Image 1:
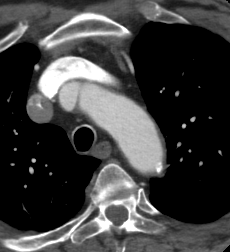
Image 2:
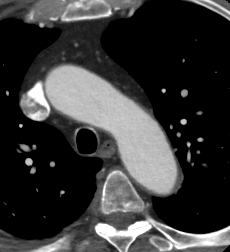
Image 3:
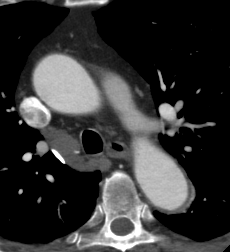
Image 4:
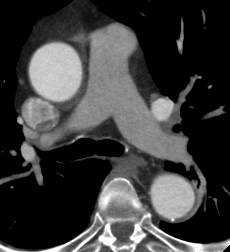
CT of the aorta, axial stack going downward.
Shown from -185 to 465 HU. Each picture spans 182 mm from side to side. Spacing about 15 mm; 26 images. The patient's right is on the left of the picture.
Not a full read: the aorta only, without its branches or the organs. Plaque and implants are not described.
Images 1-4 pass through the ascending aorta, aortic arch and descending thoracic aorta.
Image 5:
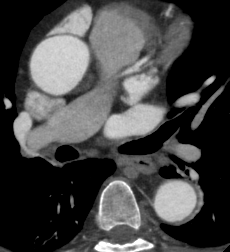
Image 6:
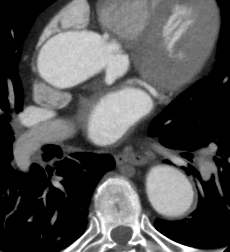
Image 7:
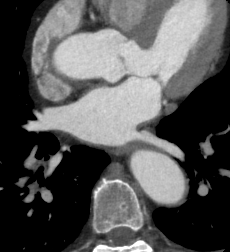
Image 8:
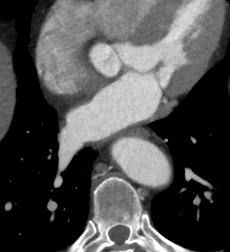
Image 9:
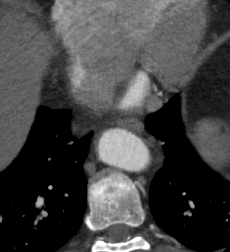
Images 5-9 pass through the ascending aorta and descending thoracic aorta.
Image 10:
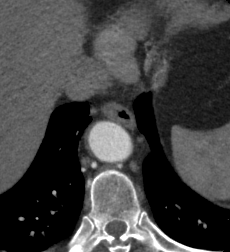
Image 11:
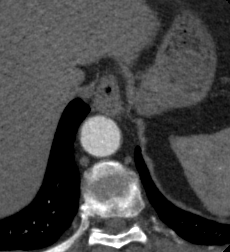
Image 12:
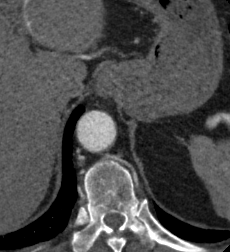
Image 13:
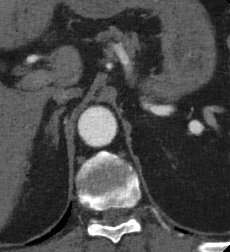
Images 10-13 pass through the descending thoracic aorta.
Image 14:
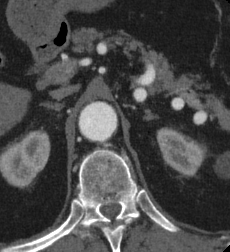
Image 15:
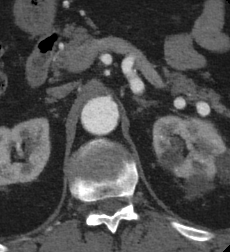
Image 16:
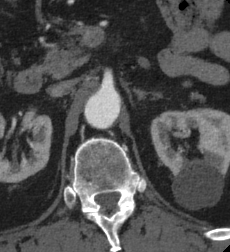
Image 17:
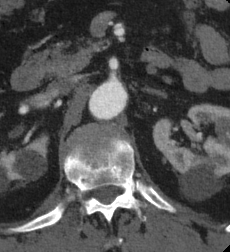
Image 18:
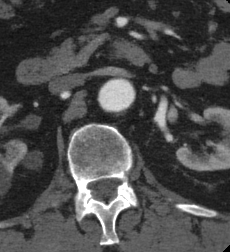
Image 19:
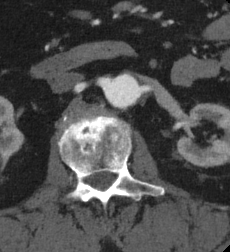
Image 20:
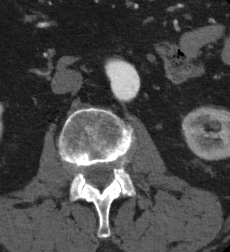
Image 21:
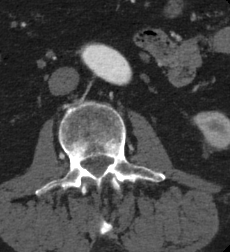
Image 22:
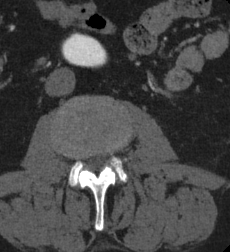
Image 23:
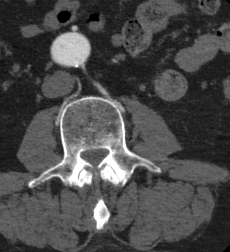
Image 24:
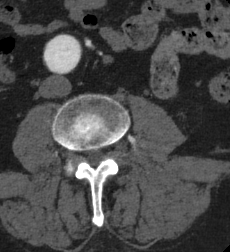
Images 22 to 24: abdominal aorta.
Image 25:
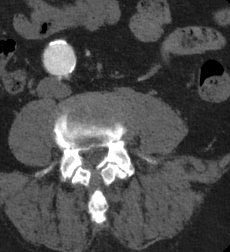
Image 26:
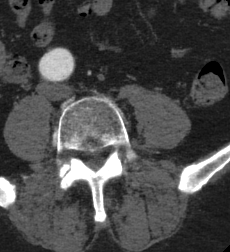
Images 25-26 pass through the abdominal aorta and aortic bifurcation.
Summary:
This is an arterial-phase CT angiogram. Attenuation in the aorta is near 320 HU. No aneurysm or dissection; normal aorta or age-related change in a patient over 70.